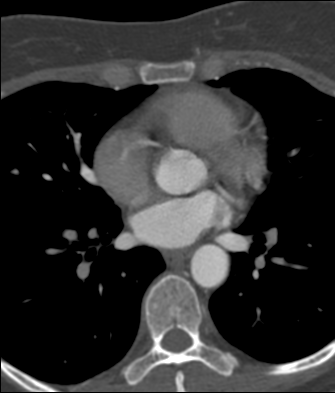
CT angiogram of the chest, axial slice.
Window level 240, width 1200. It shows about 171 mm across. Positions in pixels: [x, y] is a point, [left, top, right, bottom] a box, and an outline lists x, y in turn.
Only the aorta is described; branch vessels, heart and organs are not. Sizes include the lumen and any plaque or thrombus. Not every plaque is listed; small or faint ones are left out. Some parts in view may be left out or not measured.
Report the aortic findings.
Proximal ascending aorta: [156, 149, 206, 194]
- finding: normal
- size: diameter about 24 mm
Descending thoracic aorta: [191, 245, 227, 286]
- finding: unremarkable
- size: measuring 22 by 19 mm